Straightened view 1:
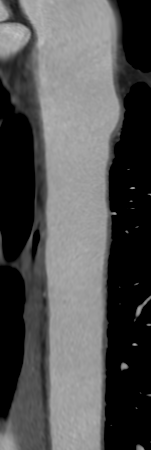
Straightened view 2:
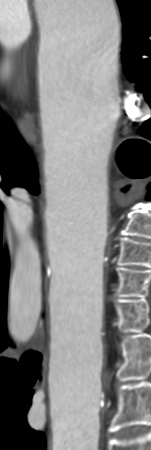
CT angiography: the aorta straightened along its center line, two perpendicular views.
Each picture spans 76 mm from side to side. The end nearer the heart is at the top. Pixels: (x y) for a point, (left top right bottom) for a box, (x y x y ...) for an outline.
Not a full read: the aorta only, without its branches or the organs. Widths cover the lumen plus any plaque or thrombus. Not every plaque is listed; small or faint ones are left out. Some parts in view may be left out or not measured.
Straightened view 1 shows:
Aorta from the ascending part to the descending thoracic part outline (45 0 106 0 114 19 111 71 119 114 107 140 104 168 107 217 101 273 102 417 99 419 99 449 52 449 50 302 46 263 49 191 37 77 38 34 27 15): wider than usual in the arch, greatest width here about 38 mm.
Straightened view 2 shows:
Aorta from the ascending part to the descending thoracic part outline (35 0 111 0 118 21 115 80 120 111 106 163 103 253 107 261 102 264 101 279 99 378 105 394 105 419 97 449 53 449 51 279 45 265 50 260): mildly dilated in the arch, greatest width here about 39 mm. Non-calcified wall material: (102 416). Wall calcification: (49 271); (102 403); (105 259).
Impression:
Mild dilatation of the aortic arch. Atherosclerosis, with calcified and non-calcified wall material.